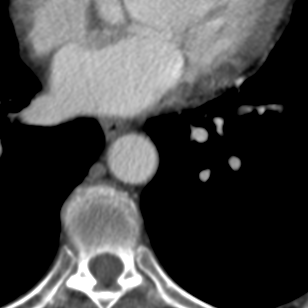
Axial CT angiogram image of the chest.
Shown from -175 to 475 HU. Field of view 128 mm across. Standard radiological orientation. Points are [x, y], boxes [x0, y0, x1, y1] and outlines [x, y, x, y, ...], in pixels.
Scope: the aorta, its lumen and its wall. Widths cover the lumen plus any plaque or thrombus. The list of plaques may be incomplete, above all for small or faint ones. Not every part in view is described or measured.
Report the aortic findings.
Descending aorta: [110, 135, 155, 182]
- finding: single lumen, without aneurysm or stenosis
- size: 20 x 19 mm